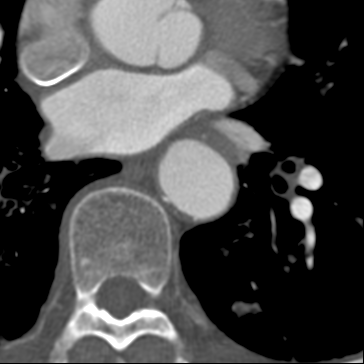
Axial CT angiogram image of the chest.
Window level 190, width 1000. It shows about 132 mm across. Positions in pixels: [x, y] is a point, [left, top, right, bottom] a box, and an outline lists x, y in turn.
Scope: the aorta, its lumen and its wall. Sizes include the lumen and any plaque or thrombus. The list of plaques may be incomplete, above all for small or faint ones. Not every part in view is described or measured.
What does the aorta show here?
[{"segment": "descending thoracic aorta", "location": "outline [179, 140, 196, 140, 208, 146, 230, 166, 232, 194, 220, 213, 202, 220, 190, 220, 176, 215, 160, 198, 158, 167, 173, 142]", "finding": "no aneurysm, dissection or stenosis", "size": "30 x 27 mm", "lumen": "near 410 HU"}]